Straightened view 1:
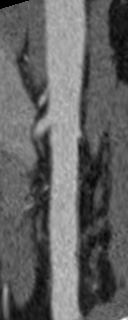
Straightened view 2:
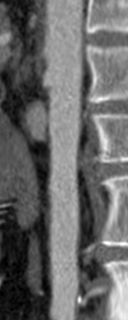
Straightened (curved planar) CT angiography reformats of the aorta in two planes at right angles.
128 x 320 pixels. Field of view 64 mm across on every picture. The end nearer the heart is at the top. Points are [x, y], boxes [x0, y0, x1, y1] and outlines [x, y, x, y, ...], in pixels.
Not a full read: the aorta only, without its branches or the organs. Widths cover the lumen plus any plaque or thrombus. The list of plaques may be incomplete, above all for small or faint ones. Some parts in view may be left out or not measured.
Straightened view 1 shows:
Aorta from the diaphragm to the abdominal part outline [45, 0, 81, 0, 83, 6, 84, 36, 77, 103, 80, 134, 76, 141, 75, 178, 78, 200, 74, 208, 78, 236, 74, 252, 78, 319, 54, 319, 52, 308, 50, 217, 54, 161, 52, 128, 42, 120, 50, 109]: no aneurysm, dissection or stenosis, up to about 19 mm wide on this picture.
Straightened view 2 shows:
Aorta from the diaphragm to the abdominal part outline [47, 0, 81, 0, 82, 7, 79, 130, 75, 150, 78, 217, 75, 265, 76, 289, 81, 295, 73, 319, 53, 319, 51, 316, 54, 297, 51, 89, 44, 82, 48, 67, 44, 54, 48, 32]: single lumen, without aneurysm or stenosis, greatest width here about 18 mm. Wall calcification: [79, 299].
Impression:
No aneurysm, dissection or stenosis here. Calcified plaque.